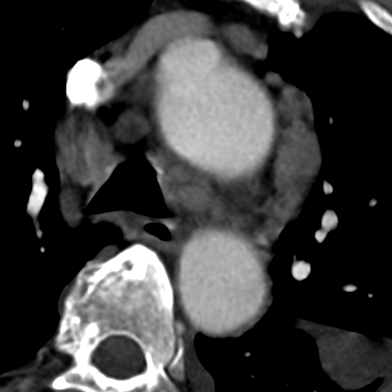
CT angiography of the chest, axial slice.
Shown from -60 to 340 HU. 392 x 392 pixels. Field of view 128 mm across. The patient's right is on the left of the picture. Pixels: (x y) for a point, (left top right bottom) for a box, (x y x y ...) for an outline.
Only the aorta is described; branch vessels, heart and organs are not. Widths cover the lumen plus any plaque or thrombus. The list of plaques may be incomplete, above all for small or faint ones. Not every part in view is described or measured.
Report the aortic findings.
Ascending aorta (157 39 273 177): not aneurysmal, dissected or narrowed, short axis about 34 mm (oblique cut). Patent lumen: about 230 HU.
Descending aorta (178 229 265 333): single lumen, without aneurysm or stenosis, about 29 mm wide, cut at a slant. Patent lumen: near 210 HU.